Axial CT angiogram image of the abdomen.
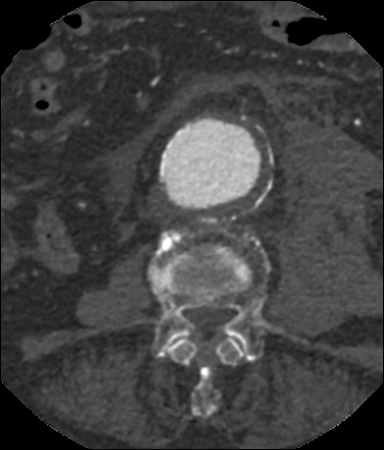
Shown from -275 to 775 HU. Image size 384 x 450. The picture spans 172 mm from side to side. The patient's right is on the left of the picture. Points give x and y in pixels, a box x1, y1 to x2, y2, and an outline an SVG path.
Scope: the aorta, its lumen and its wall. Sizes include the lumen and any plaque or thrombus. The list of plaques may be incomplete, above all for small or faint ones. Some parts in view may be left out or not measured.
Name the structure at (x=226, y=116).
Non-calcified wall material in the abdominal aorta.
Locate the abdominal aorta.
x1=161 y1=110 x2=276 y2=225.
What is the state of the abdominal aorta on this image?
Aneurysm.
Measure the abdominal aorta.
54 x 51 mm.
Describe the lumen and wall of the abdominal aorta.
Lumen: outline M202 119L221 120L240 126L249 133L260 153L258 176L246 194L233 200L208 207H183L170 200L165 189L168 182L164 173L166 151L173 144L172 140L176 135L184 133L192 123H198Z, near 480 HU. Non-calcified wall material: (x=221, y=209), on the posterior side; (x=226, y=116), along the left anterior wall. Wall calcification: (x=163, y=164), along the right wall.